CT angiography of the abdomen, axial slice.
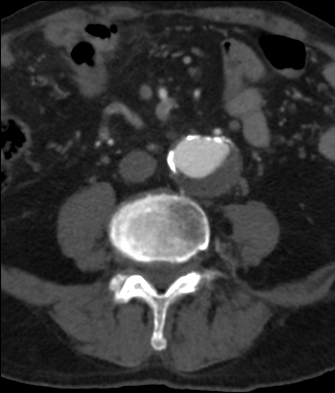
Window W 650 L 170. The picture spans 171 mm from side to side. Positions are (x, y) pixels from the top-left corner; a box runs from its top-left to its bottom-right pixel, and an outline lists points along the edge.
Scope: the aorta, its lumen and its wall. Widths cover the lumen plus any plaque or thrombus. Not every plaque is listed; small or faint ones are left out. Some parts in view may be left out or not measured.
Findings:
Abdominal aorta outline (214, 135) (222, 135) (239, 151) (241, 157) (239, 176) (235, 183) (222, 193) (190, 194) (170, 176) (168, 164) (170, 148) (177, 140) (186, 136) (205, 138): aneurysmal, about 31 mm wide, cut at a slant. Lumen: (197, 157), on the right anterior side, about 300 HU. Non-calcified wall material: outline (229, 149) (232, 149) (236, 156) (241, 158) (241, 168) (235, 183) (224, 192) (213, 195) (194, 195) (183, 190) (174, 180) (174, 172) (177, 168) (191, 177) (204, 176) (220, 163), along the left posterior wall, near 30 HU. Calcified plaque: (170, 158), on the right side; (189, 137), along the right anterior wall; (217, 139), along the left anterior wall.
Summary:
Aneurysm of the abdominal aorta. Calcified plaque and non-calcified plaque or thrombus.